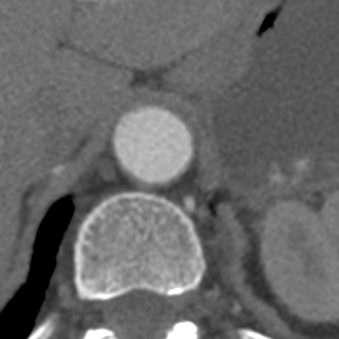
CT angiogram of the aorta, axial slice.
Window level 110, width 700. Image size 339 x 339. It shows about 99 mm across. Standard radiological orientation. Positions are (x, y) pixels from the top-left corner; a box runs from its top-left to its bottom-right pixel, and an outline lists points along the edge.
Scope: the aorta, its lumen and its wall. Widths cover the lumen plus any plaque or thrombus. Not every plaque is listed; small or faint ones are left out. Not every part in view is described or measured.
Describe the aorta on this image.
Aorta outline (142, 110) (168, 112) (190, 136) (190, 156) (164, 180) (141, 178) (117, 152) (117, 128) (131, 114): no aneurysm, dissection or stenosis, measuring 22 by 20 mm. Patent lumen: about 250 HU.